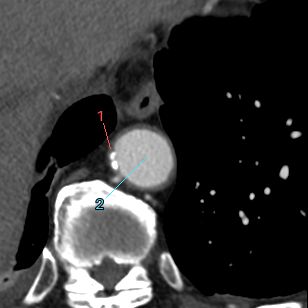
Axial CT angiogram image of the chest.
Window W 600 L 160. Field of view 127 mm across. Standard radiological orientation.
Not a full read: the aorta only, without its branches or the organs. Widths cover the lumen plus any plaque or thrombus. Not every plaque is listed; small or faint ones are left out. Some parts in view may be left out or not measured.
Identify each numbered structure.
1. Calcified plaque in the descending aorta.
2. Lumen of the descending aorta.
No aneurysm, dissection or stenosis here. Atherosclerosis, with calcified and non-calcified wall material.